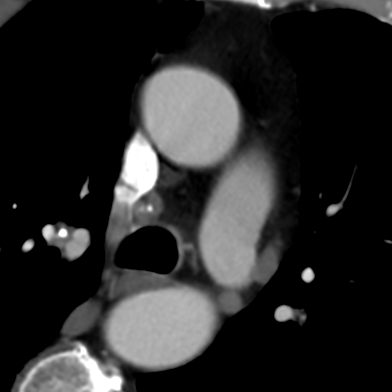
CT angiogram of the chest, axial slice.
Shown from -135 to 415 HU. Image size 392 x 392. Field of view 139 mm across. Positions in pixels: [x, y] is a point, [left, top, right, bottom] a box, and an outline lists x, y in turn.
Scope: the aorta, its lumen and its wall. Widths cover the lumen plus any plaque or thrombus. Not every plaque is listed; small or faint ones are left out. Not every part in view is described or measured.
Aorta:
Ascending aorta outline [168, 67, 194, 67, 217, 77, 232, 92, 238, 104, 236, 139, 228, 153, 213, 164, 178, 164, 144, 136, 144, 87, 156, 73]: borderline in width, below aneurysm size; no dissection or stenosis, 38 x 33 mm.
Descending aorta outline [169, 286, 198, 290, 213, 303, 215, 326, 209, 340, 190, 359, 164, 368, 146, 368, 116, 355, 107, 340, 107, 320, 112, 309, 133, 294]: single lumen, without aneurysm or stenosis, short axis about 29 mm (oblique cut).
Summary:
Borderline calibre of the ascending aorta.